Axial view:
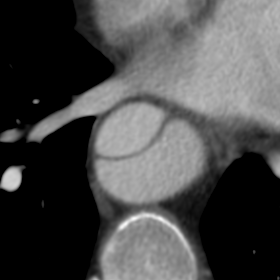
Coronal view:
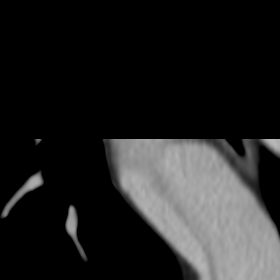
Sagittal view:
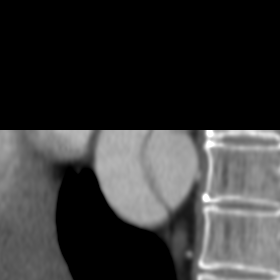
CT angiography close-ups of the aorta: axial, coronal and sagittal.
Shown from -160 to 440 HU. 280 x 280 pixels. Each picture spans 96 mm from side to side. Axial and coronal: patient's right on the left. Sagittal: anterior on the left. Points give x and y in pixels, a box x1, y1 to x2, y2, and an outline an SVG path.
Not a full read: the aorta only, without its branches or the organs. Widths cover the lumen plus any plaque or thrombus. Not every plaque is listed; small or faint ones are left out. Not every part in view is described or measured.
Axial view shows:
Descending thoracic aorta x1=96 y1=104 x2=200 y2=201: dissected, with a true and a false lumen, 36 x 33 mm. True lumen: (x=128, y=130), along the right anterior wall, about 240 HU. False lumen: outline M175 121L188 125L199 140L200 165L197 172L173 193H166L159 199L126 201L114 195L98 179L100 159L121 161L143 153L162 136L164 128Z, on the left posterior side, about 220 HU.
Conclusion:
Dissection of the descending thoracic aorta.